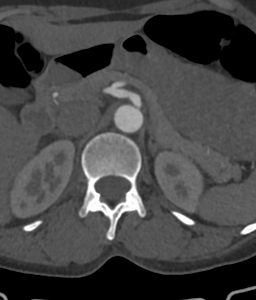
CT angiography of the abdomen, axial slice.
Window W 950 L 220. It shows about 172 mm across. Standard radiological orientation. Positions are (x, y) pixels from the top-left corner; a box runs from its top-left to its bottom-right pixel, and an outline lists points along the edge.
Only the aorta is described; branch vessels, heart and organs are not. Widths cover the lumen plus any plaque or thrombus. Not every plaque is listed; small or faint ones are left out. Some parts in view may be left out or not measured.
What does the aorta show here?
Abdominal aorta: (115, 103)-(142, 131)
- finding: unremarkable
- size: about 19 mm across